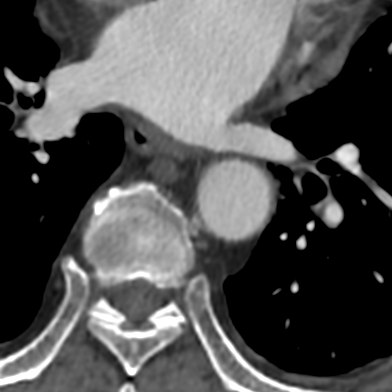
Axial CT angiogram image of the chest.
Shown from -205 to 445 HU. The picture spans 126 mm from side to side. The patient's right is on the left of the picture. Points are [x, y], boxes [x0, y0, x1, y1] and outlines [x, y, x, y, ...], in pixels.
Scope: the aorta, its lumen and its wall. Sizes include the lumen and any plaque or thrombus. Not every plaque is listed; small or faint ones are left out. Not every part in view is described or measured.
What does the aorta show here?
Descending thoracic aorta: [200, 161, 270, 239]
- finding: not aneurysmal, dissected or narrowed
- size: about 24 mm across